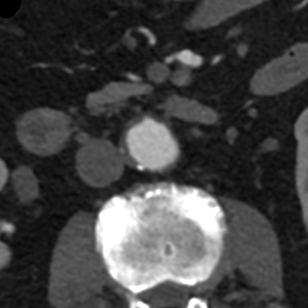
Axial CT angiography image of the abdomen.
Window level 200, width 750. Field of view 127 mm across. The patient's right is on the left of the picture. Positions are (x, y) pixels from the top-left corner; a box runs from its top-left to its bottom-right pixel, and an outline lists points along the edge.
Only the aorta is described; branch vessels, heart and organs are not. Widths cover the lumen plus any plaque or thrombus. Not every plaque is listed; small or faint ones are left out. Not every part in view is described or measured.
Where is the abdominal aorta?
(121, 117)-(178, 171).
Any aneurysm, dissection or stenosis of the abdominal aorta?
Not aneurysmal, dissected or narrowed.
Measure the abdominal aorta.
Short axis about 21 mm (oblique cut).
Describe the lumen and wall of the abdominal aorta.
Lumen: (152, 144), about 340 HU. Non-calcified plaque or thrombus: (128, 157), on the right posterior side; (134, 121), along the right anterior wall. Wall calcification: (140, 167), on the posterior side.